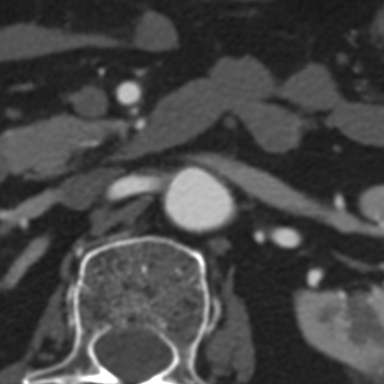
CT angiogram of the aorta, axial slice.
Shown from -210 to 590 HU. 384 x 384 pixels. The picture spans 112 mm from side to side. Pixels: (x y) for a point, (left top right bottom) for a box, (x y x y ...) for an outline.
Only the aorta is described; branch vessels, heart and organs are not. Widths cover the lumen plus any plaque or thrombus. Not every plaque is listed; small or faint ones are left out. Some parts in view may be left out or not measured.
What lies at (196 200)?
Lumen of the aorta.
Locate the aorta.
(166 168 229 229).
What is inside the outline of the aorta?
Lumen: about 380 HU.
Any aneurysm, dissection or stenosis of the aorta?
Single lumen, without aneurysm or stenosis.
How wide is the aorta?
About 19 mm across.